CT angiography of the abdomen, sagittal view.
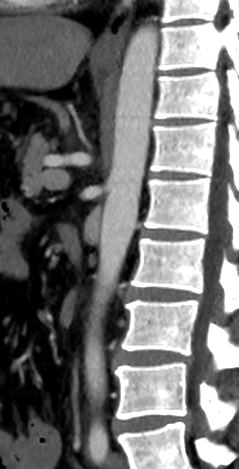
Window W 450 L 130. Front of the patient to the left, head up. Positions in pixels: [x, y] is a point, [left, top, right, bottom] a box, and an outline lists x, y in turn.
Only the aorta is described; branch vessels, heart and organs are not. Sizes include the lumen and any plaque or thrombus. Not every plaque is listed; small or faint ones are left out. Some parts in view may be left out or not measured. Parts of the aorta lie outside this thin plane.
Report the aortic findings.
Aorta from the descending thoracic part to the abdominal part: outline [149, 27, 155, 33, 155, 55, 152, 64, 146, 149, 136, 197, 135, 225, 128, 237, 119, 266, 115, 269, 113, 280, 106, 284, 102, 274, 101, 232, 107, 198, 111, 192, 109, 189, 110, 175, 114, 169, 120, 81, 135, 36, 142, 29]
- finding: single lumen, without aneurysm or stenosis